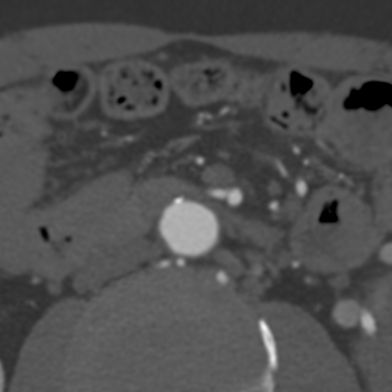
Axial CT angiography image of the abdomen.
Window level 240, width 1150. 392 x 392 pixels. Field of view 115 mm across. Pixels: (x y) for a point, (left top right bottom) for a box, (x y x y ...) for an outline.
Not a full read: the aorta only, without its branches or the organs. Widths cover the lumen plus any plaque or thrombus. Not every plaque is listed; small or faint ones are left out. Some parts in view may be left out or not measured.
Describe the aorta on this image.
[{"segment": "abdominal aorta", "location": "(160 198 218 254)", "finding": "no aneurysm, dissection or stenosis", "size": "measuring 18 by 16 mm", "wall calcification": "(178 201), along the right anterior wall"}]